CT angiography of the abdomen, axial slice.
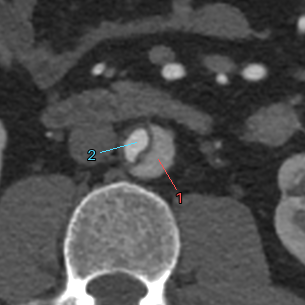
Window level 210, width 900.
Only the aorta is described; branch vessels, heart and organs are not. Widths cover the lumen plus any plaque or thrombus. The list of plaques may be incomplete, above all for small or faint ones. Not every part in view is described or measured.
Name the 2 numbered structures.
1. False lumen of the abdominal aorta.
2. True lumen of the abdominal aorta.
Dissection of the abdominal aorta.